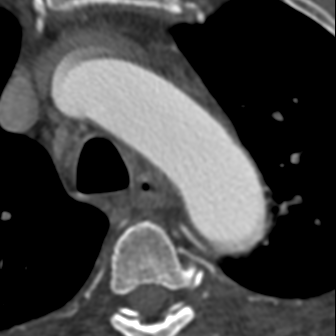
Transverse CT angiogram image through the upper chest.
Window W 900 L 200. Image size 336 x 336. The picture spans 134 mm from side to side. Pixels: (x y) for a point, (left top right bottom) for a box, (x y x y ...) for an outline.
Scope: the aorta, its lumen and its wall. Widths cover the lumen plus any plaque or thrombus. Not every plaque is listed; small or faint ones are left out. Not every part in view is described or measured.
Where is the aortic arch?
Outline (92 60 131 63 156 75 182 92 224 129 231 142 248 160 261 190 263 215 256 238 245 238 241 243 225 243 209 238 193 221 181 188 164 170 94 118 84 113 72 115 58 106 53 94 55 75).
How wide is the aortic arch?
Seen along its length, about 29 mm in width.
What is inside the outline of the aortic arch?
Patent lumen: near 430 HU.
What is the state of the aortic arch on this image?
No aneurysm, dissection or stenosis.